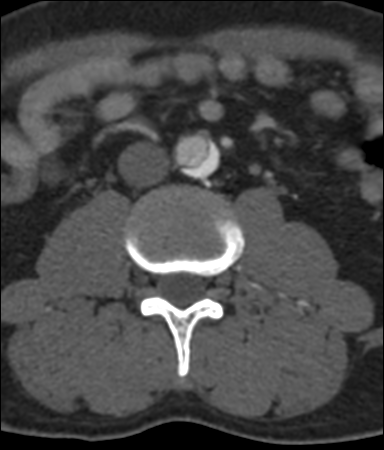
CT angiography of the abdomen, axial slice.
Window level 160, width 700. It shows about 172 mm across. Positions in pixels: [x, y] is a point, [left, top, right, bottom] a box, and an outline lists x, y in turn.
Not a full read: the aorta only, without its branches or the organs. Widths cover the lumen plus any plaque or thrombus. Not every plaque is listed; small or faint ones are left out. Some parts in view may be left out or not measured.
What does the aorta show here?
Abdominal aorta: outline [187, 134, 197, 134, 206, 138, 218, 150, 218, 164, 206, 177, 193, 177, 185, 173, 177, 161, 176, 145, 179, 139]
- finding: dissection, with two lumens
- size: measuring 21 by 18 mm
- true lumen: outline [192, 137, 203, 138, 207, 143, 207, 152, 200, 164, 189, 167, 177, 161, 177, 147, 185, 138], on the right anterior side
- false lumen: [208, 165], along the left posterior wall, near 330 HU